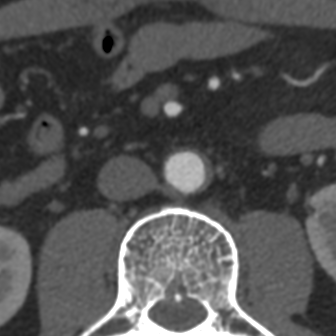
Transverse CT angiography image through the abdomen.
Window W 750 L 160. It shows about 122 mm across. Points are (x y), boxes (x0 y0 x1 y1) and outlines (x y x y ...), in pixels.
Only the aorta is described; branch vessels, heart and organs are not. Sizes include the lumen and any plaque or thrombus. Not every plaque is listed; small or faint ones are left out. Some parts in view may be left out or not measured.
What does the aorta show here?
Abdominal aorta (165 147 210 193): single lumen, without aneurysm or stenosis, 18 x 17 mm. Lumen: outline (186 151 201 159 204 180 193 191 184 193 167 180 165 163 176 153). Non-calcified plaque or thrombus: outline (193 147 202 151 210 161 208 172 202 159 191 151), along the left anterior wall, near 40 HU.